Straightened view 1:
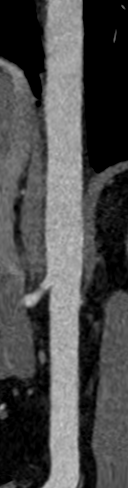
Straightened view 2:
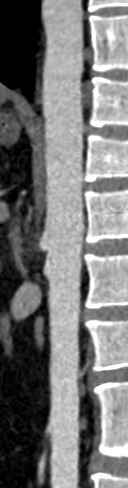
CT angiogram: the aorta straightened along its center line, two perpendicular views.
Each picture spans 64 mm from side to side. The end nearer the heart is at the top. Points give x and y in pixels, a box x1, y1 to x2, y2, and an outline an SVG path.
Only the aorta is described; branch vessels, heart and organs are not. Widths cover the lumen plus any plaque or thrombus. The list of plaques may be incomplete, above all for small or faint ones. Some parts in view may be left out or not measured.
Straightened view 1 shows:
Aorta from the descending thoracic part to the abdominal part x1=44 y1=0 x2=84 y2=487: normal, up to about 19 mm wide on this picture.
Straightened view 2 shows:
Aorta from the descending thoracic part to the abdominal part x1=39 y1=0 x2=85 y2=487: normal, up to about 20 mm wide on this picture.
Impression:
Normal aorta here.